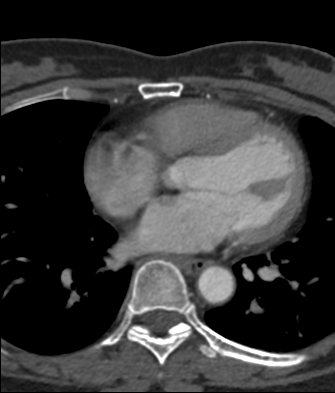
Axial CT angiography image of the chest.
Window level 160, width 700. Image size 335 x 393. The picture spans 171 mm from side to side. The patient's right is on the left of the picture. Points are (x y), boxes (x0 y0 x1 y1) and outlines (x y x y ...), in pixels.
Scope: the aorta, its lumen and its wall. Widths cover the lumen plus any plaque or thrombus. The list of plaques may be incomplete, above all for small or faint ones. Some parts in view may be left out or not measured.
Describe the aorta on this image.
[{"segment": "descending aorta", "location": "(199 267 232 302)", "finding": "unremarkable", "size": "measuring 18 by 17 mm"}]